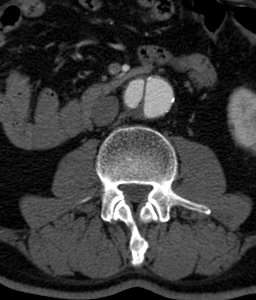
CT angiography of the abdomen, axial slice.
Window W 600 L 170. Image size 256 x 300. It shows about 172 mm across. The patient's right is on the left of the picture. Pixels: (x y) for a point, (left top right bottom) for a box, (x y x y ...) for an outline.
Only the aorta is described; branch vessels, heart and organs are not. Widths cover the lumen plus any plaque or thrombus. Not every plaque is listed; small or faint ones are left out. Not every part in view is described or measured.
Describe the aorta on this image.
[{"segment": "abdominal aorta", "location": "(122 76 173 120)", "finding": "dissection", "size": "measuring 35 by 30 mm", "true lumen": "outline (152 77 156 79 160 78 166 82 172 90 172 97 170 99 171 104 165 112 147 117 144 114 143 108 146 100 145 90 147 81), along the left wall, near 280 HU", "false lumen": "outline (137 79 143 80 142 96 135 107 130 107 125 102 125 91 129 83), on the right side, near 270 HU", "non-calcified wall material": "outline (123 97 125 104 130 108 135 108 141 99 143 99 143 114 149 119 140 120 131 116 124 108 122 102), along the right posterior wall", "wall calcification": "(172 100), along the left wall"}]